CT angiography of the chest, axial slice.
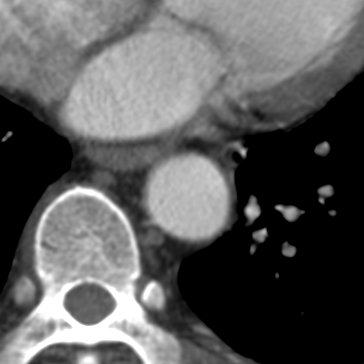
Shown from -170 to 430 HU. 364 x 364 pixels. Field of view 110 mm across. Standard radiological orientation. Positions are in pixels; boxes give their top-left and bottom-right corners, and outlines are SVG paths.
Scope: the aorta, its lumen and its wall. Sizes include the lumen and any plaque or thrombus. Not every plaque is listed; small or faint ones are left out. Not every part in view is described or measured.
Aorta:
Descending aorta outline M187 156L209 160L227 189L223 223L211 235H176L160 226L149 208V183L155 172L171 158Z: no aneurysm, dissection or stenosis, 26 x 24 mm.
IMPRESSION
No aneurysm, dissection or stenosis here.